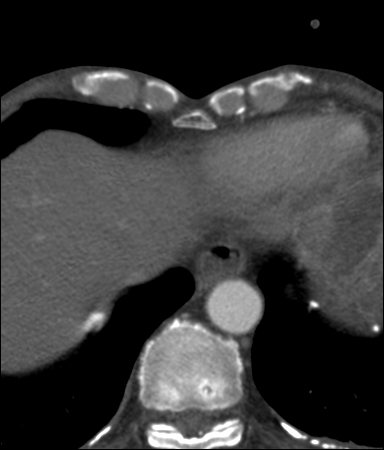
Transverse CT angiography image through the aorta.
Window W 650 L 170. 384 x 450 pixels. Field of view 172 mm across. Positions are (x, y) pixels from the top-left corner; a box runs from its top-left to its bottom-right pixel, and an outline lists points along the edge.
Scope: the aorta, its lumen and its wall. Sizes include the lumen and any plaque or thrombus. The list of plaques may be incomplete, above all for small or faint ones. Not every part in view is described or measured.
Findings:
Aorta outline (224, 282) (243, 282) (260, 300) (258, 316) (247, 330) (231, 332) (224, 329) (209, 313) (209, 298): single lumen, without aneurysm or stenosis, measuring 24 by 23 mm. Patent lumen: near 290 HU.
IMPRESSION
No aneurysm, dissection or stenosis here.